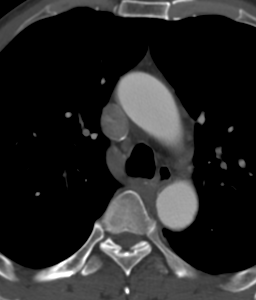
Transverse CT angiography image through the chest.
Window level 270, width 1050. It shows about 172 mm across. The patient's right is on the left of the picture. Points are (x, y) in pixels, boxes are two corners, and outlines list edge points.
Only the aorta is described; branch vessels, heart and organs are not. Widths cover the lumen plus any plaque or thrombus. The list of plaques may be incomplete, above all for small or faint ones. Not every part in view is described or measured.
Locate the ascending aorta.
(119, 73)-(178, 141).
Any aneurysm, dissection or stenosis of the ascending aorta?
Not aneurysmal, dissected or narrowed.
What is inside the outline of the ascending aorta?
Patent lumen: near 400 HU.
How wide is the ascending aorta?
Seen along its length, about 30 mm in width.
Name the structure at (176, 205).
Patent lumen of the descending thoracic aorta.
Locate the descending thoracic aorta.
(157, 182)-(195, 226).
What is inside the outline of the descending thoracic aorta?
Patent lumen: near 400 HU.
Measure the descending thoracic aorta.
30 x 26 mm.
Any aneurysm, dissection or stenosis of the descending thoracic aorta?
Single lumen, without aneurysm or stenosis.